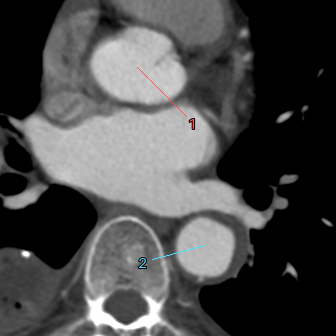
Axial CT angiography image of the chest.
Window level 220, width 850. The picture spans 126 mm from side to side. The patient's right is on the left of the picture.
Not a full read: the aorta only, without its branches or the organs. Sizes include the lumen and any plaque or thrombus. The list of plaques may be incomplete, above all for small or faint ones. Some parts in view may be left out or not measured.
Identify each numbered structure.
1. Lumen of the proximal ascending aorta.
2. Lumen of the descending thoracic aorta.
No aneurysm, dissection or stenosis here.